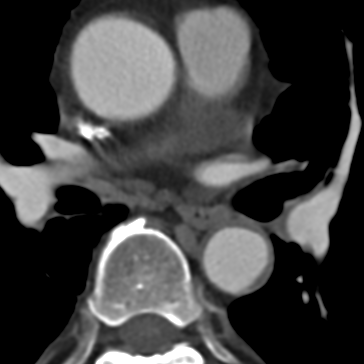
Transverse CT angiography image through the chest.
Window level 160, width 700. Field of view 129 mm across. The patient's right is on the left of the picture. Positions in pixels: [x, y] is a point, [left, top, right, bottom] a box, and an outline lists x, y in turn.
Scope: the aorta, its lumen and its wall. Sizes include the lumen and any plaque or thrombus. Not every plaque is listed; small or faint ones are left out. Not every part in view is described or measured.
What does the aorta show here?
Ascending aorta outline [110, 18, 140, 24, 155, 33, 171, 53, 171, 86, 167, 94, 143, 114, 103, 116, 81, 98, 75, 85, 73, 51, 77, 40, 91, 24]: slightly wide (borderline), with no dissection or stenosis, diameter about 36 mm.
Descending thoracic aorta outline [227, 228, 257, 234, 271, 255, 271, 270, 267, 278, 250, 291, 225, 289, 207, 273, 207, 246]: no aneurysm, dissection or stenosis, 24 x 22 mm. Non-calcified plaque or thrombus: [260, 278], on the left posterior side.